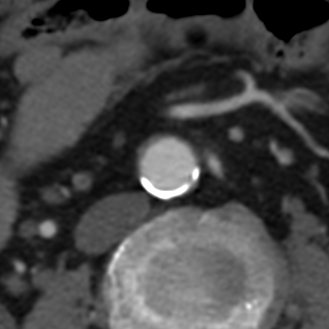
Axial CT angiography image of the abdomen.
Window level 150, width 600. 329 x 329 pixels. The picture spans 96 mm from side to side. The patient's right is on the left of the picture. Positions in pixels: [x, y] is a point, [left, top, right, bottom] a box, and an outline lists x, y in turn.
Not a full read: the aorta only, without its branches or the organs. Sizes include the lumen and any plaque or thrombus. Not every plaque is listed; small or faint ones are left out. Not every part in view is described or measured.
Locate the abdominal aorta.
[140, 136, 203, 200].
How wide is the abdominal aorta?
Measuring 19 by 18 mm.
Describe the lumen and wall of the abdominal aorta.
Lumen: outline [159, 139, 176, 139, 194, 155, 195, 164, 186, 184, 159, 188, 140, 172, 145, 150], about 250 HU. Calcified plaque: [147, 185], on the right posterior side.
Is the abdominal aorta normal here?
Single lumen, without aneurysm or stenosis.